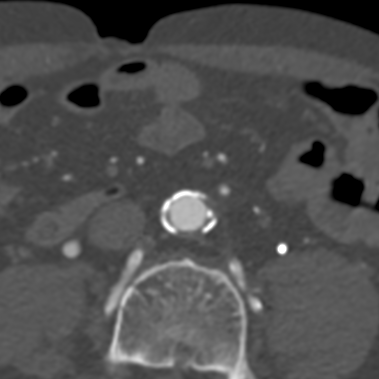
Axial CT angiogram image of the abdomen.
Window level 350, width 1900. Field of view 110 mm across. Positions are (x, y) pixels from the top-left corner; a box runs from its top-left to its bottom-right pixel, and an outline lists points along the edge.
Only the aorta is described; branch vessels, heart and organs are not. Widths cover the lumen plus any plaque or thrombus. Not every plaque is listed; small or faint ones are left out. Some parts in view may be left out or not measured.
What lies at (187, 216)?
Lumen of the abdominal aorta.
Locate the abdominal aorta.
(159, 189)-(216, 236).
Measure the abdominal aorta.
Measuring 17 by 14 mm.
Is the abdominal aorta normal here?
Wall thickening from plaque or thrombus, without a tight stenosis.
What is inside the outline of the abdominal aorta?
Lumen: (187, 216), taking 45% of the vessel's area, near 760 HU. Calcified plaque: (176, 196), along the right anterior wall; (210, 225), on the left side.